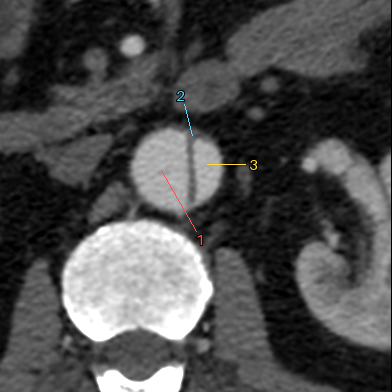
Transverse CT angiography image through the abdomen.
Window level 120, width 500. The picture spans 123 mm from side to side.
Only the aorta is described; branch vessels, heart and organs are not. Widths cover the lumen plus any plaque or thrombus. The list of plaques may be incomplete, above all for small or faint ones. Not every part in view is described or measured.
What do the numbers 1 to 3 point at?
1. False lumen of the abdominal aorta.
2. Non-calcified plaque or thrombus in the abdominal aorta.
3. True lumen of the abdominal aorta.
Dissection of the abdominal aorta.